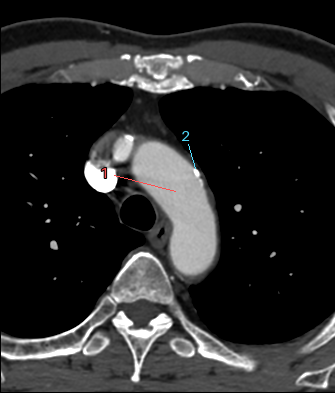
Axial CT angiogram image of the upper chest.
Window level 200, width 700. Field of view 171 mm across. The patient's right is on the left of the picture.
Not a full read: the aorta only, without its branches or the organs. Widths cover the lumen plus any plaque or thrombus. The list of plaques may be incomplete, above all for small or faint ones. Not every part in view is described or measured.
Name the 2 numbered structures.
1. Contrast-filled lumen of the aortic arch.
2. Calcified plaque in the aortic arch.
No aneurysm, dissection or stenosis here. Atherosclerosis, with calcified plaque.